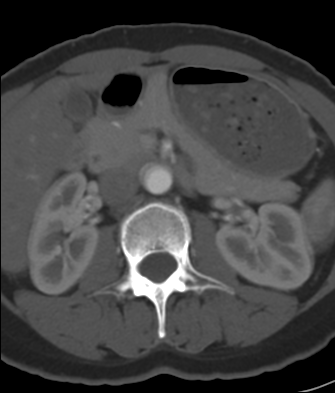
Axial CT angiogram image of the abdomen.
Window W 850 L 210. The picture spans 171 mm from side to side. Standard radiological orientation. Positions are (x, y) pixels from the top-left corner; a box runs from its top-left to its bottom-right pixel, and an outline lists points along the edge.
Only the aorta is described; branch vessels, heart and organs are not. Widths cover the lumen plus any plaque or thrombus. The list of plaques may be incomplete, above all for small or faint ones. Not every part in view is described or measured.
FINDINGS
Abdominal aorta (140, 161)-(171, 193): no aneurysm, dissection or stenosis, about 14 mm wide, cut at a slant. Lumen: outline (154, 166) (160, 166) (171, 176) (168, 188) (160, 193) (151, 192) (145, 185) (145, 175).
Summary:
No aneurysm, dissection or stenosis here.